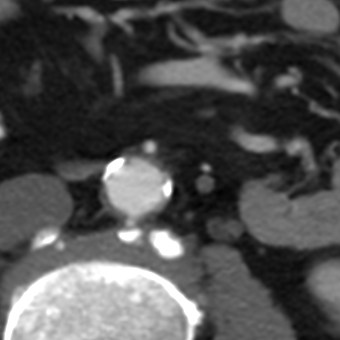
Transverse CT angiogram image through the abdomen.
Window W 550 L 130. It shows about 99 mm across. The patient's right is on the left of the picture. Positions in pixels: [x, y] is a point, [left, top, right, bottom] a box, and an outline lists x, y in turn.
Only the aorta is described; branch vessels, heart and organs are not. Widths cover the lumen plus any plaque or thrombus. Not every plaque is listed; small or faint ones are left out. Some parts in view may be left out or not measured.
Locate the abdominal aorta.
[104, 158, 170, 214].
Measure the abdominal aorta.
About 16 mm wide, cut at a slant.
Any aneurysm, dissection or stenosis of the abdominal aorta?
Not aneurysmal, dissected or narrowed.
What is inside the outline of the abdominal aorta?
Contrast-filled lumen: [137, 189], about 270 HU. Wall calcification: [116, 163], along the right anterior wall; [167, 190], on the left side.